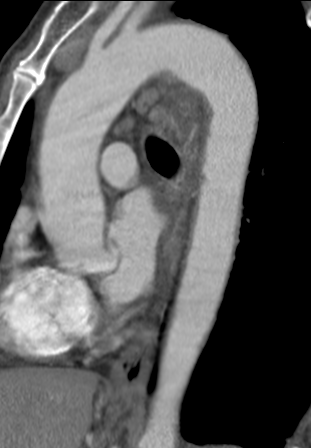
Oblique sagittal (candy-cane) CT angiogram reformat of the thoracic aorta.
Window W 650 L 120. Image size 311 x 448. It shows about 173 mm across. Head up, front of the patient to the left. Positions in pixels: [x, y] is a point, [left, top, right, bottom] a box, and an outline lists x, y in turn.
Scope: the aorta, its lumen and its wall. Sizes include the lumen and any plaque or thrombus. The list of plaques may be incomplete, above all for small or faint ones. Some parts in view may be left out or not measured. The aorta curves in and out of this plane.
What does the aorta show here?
Aorta from the ascending part to the descending thoracic part [37, 25, 255, 447]: single lumen, without dissection or stenosis; this cut does not show the true width, up to about 34 mm wide on this picture. Non-calcified plaque or thrombus: [202, 178], about 90 HU.